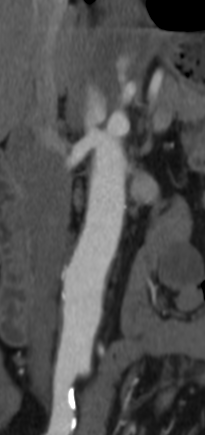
Coronal CT angiography reformat of the abdominal aorta.
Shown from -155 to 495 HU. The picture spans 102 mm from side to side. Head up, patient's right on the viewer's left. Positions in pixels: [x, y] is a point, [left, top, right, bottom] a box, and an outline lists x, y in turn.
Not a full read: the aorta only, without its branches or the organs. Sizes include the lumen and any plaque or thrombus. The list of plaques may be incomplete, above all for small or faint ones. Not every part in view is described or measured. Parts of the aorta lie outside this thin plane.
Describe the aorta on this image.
Aorta from the descending thoracic part to the abdominal part outline [107, 17, 132, 19, 131, 27, 142, 32, 133, 36, 140, 39, 136, 51, 122, 59, 124, 82, 132, 84, 125, 104, 113, 106, 124, 116, 121, 150, 91, 155, 83, 139, 90, 111, 86, 46, 95, 29, 107, 27]: part of a dissection that this cut does not show well, only partly in this plane. True lumen: outline [117, 111, 124, 116, 124, 121, 118, 128, 121, 134, 118, 138, 121, 149, 97, 152, 89, 146, 89, 141, 84, 139, 87, 131, 89, 128, 105, 131, 109, 119], near 250 HU. False lumen: outline [91, 92, 94, 92, 102, 102, 104, 112, 101, 122, 96, 122, 93, 127, 87, 126, 86, 121, 90, 111], about 190 HU. Non-calcified plaque or thrombus: [92, 152]; outline [108, 17, 131, 19, 131, 27, 140, 33, 133, 36, 136, 51, 119, 61, 124, 69, 125, 104, 114, 105, 106, 128, 99, 130, 95, 124, 105, 117, 103, 102, 86, 89, 89, 71, 85, 64, 91, 62, 94, 30, 106, 28].
Abdominal aorta outline [105, 151, 121, 151, 125, 161, 124, 207, 119, 235, 103, 280, 102, 314, 99, 316, 92, 336, 88, 371, 75, 377, 57, 380, 54, 374, 64, 327, 64, 316, 59, 314, 64, 287, 64, 281, 60, 277, 61, 268, 64, 263, 71, 262, 87, 221, 95, 153]: no aneurysm, dissection or stenosis, greatest width here about 21 mm.